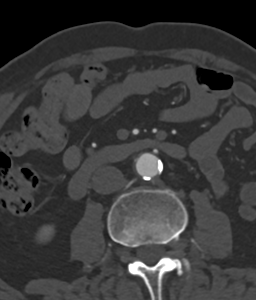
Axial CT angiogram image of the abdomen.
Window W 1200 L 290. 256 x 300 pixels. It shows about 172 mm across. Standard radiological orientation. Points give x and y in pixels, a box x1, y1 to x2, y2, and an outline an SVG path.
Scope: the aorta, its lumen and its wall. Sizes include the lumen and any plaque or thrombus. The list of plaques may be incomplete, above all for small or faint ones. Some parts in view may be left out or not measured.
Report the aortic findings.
Abdominal aorta: x1=137 y1=154 x2=163 y2=180
- finding: no aneurysm, dissection or stenosis
- size: 18 x 17 mm
- contrast-filled lumen: outline M144 154H150L157 158L158 169L153 175L143 176L137 170L139 156Z, about 430 HU
- calcified plaque: (x=146, y=178), on the posterior side; (x=160, y=165), on the left side